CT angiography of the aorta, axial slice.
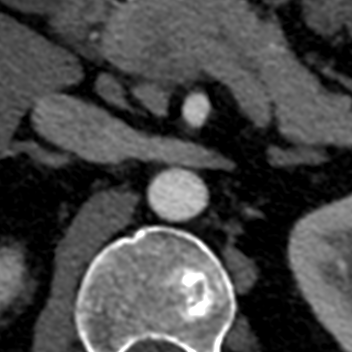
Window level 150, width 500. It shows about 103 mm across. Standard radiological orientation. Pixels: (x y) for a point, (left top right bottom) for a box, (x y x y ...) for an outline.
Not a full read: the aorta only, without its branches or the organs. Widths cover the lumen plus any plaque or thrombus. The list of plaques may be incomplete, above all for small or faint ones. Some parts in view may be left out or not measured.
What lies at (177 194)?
Contrast-filled lumen of the aorta.
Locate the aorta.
Outline (166 173 189 173 201 185 203 204 189 216 166 216 152 202 152 187).
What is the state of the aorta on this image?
Normal.
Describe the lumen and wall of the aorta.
Contrast-filled lumen: about 260 HU.
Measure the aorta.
15 x 13 mm.